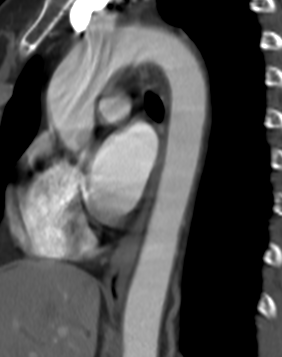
Oblique sagittal (candy-cane) CT angiogram reformat of the thoracic aorta.
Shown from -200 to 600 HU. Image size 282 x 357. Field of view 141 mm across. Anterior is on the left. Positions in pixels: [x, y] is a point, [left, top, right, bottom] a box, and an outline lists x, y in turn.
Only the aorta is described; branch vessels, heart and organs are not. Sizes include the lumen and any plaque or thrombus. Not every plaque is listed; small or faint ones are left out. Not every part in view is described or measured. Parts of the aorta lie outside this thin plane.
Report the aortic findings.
Aorta from the ascending part to the diaphragm outline [111, 20, 115, 27, 136, 24, 177, 37, 196, 60, 204, 85, 199, 152, 177, 230, 156, 356, 122, 356, 122, 326, 165, 161, 168, 77, 152, 61, 118, 69, 94, 99, 88, 134, 59, 134, 46, 101, 58, 65, 91, 25]: unremarkable, greatest width here about 24 mm.